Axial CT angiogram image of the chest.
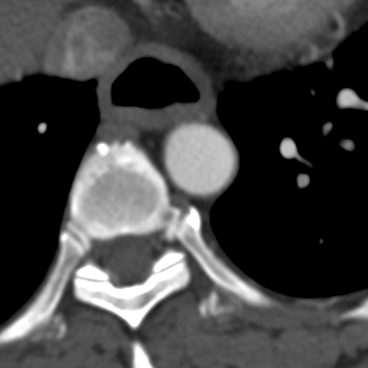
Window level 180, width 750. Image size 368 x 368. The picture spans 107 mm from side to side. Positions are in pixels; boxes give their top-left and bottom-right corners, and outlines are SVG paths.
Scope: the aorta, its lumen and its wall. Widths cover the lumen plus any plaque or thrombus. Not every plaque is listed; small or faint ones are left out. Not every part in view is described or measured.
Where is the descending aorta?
x1=167 y1=126 x2=233 y2=192.
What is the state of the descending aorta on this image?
Unremarkable.
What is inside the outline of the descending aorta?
Patent lumen: near 360 HU.
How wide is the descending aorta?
Diameter about 20 mm.